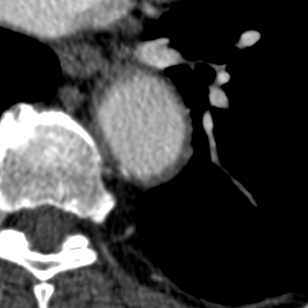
CT angiography of the chest, axial slice.
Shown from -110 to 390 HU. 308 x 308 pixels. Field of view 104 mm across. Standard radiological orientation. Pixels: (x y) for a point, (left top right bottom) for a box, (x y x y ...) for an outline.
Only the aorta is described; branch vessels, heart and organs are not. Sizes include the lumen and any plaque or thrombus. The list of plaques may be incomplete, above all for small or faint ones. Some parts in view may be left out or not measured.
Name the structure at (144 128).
Lumen of the descending thoracic aorta.
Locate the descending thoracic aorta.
(99 77 182 175).
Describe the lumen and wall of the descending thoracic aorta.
Lumen: near 220 HU.
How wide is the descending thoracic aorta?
Short axis about 27 mm (oblique cut).
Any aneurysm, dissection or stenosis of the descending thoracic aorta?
Not aneurysmal, dissected or narrowed.